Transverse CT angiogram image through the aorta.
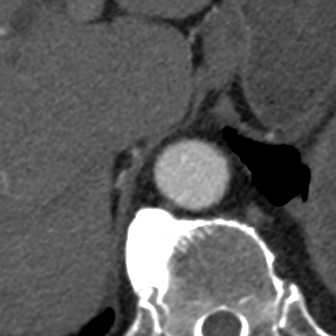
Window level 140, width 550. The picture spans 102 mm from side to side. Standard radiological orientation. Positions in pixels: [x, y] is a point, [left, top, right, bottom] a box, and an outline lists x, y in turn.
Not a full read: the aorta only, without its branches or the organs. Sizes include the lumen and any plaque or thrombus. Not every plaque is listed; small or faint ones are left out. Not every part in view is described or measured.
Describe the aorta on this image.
Aorta [154, 141, 226, 209]: single lumen, without aneurysm or stenosis, diameter about 22 mm.